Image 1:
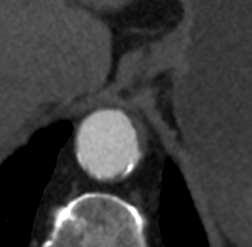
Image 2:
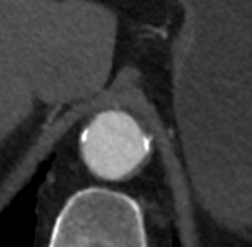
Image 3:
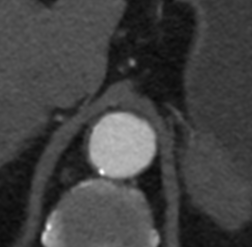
Consecutive axial CT angiography images running from head to feet.
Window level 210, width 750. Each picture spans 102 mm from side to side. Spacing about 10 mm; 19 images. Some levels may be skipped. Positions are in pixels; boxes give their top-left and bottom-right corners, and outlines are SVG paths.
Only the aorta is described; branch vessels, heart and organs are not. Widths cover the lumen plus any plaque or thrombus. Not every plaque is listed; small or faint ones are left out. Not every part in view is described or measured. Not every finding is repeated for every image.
Image 2. Aorta outline M109 112L134 117L144 125L151 137V153L134 174L105 177L92 169L85 160L80 136L100 114Z: single lumen, without aneurysm or stenosis, diameter about 28 mm. Non-calcified wall material: (x=139, y=166), on the left posterior side; (x=142, y=128), on the left anterior side. Calcified plaque: (x=84, y=137), on the right side.
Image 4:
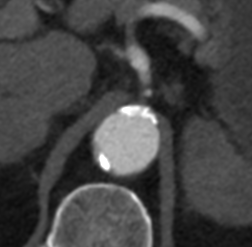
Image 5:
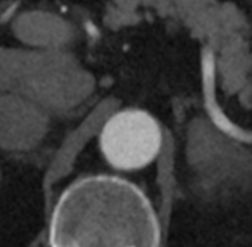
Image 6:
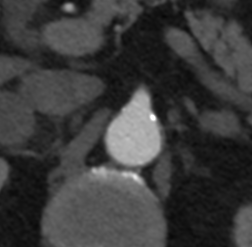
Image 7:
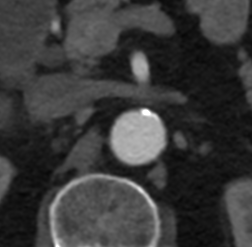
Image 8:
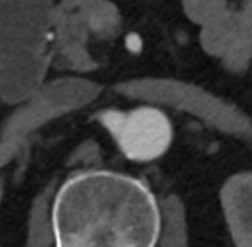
Image 7. Abdominal aorta outline M142 109H149L159 115L164 139L159 150L147 161L129 162L115 152L112 132L124 115Z: no aneurysm, dissection or stenosis, measuring 23 by 20 mm. Calcified plaque: (x=146, y=112), along the left anterior wall.
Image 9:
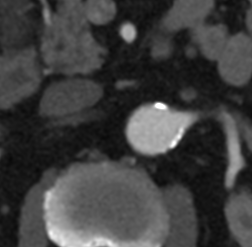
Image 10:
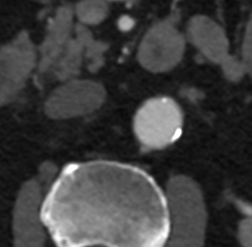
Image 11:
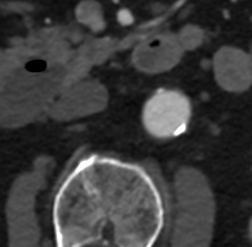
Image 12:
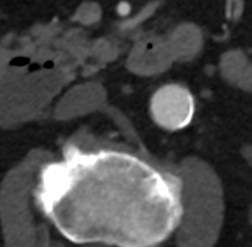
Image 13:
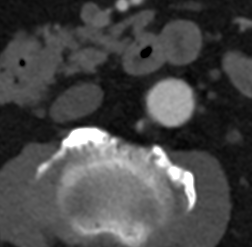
Image 10. Abdominal aorta outline M162 97H169L179 112L180 134L173 141L164 144H147L137 134V115L151 100Z: not aneurysmal, dissected or narrowed, diameter about 19 mm. Calcified plaque: (x=164, y=100), along the anterior wall; (x=178, y=132), on the left posterior side.
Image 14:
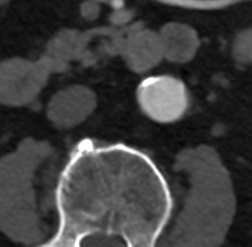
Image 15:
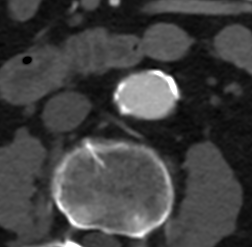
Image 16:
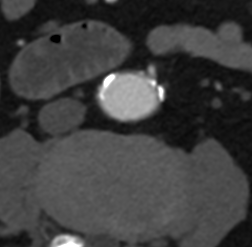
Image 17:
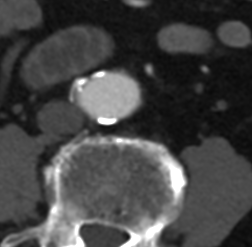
Image 14. Abdominal aorta outline M147 77H167L184 88L185 106L175 118H154L143 107L140 86Z: single lumen, without aneurysm or stenosis, measuring 20 by 17 mm. Calcified plaque: (x=148, y=81), on the right anterior side.
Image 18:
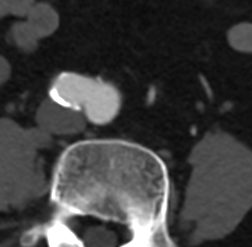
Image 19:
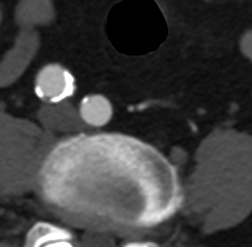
Image 18. Abdominal aorta outline M61 72H74L109 82L119 94L114 114L105 123L95 124L83 111L67 106L66 99L57 91V76Z: not aneurysmal, dissected or narrowed, short axis about 17 mm (oblique cut). Calcified plaque: (x=66, y=103), on the right side; (x=77, y=107), along the right posterior wall.
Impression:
No aneurysm, dissection or stenosis on these images. Atherosclerosis, with calcified and non-calcified wall material.